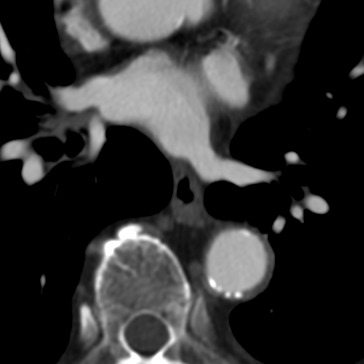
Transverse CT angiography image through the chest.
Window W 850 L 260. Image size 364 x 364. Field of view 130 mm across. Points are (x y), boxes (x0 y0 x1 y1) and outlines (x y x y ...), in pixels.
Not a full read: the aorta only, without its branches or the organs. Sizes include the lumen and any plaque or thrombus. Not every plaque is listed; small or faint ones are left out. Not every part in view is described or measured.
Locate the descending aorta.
(203 227 271 296).
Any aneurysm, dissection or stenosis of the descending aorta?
No aneurysm, dissection or stenosis.
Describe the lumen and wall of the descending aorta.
Contrast-filled lumen: (236 260), about 410 HU. Non-calcified wall material: outline (264 240 271 250 270 276 256 292 244 296 242 291 256 284 263 275), along the left wall. Calcified plaque: (212 283), along the right posterior wall; (237 294), along the posterior wall.
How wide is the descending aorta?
About 25 mm across.